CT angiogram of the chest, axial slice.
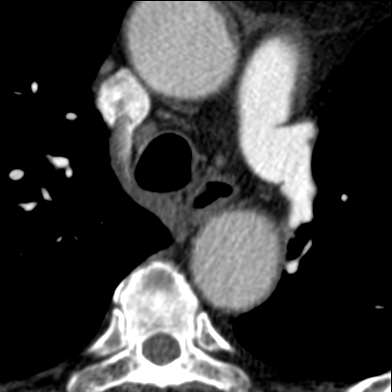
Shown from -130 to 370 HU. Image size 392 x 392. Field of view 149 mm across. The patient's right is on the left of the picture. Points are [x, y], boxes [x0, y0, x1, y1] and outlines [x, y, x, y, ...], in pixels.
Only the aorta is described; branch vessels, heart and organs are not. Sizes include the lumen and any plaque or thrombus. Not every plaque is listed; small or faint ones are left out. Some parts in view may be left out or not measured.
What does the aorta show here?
Ascending aorta: [128, 1, 234, 98]
- finding: mildly dilated
- size: partly outside the picture
- contrast-filled lumen: about 210 HU
Descending aorta: [193, 211, 277, 307]
- finding: mildly dilated
- size: short axis about 32 mm (oblique cut)
- contrast-filled lumen: near 190 HU